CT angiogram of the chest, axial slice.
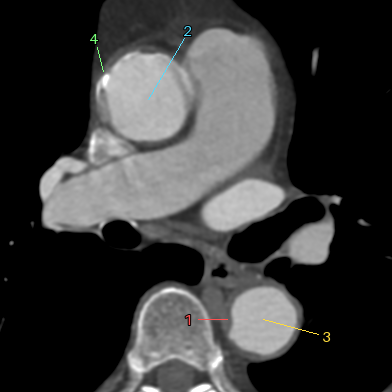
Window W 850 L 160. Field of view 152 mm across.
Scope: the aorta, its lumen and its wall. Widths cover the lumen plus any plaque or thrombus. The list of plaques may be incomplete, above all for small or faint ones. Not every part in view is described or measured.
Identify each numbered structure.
1. Non-calcified wall material in the descending aorta.
2. Contrast-filled lumen of the ascending aorta.
3. Contrast-filled lumen of the descending aorta.
4. Wall calcification in the ascending aorta.
Borderline calibre of the ascending aorta. Calcified plaque and non-calcified plaque or thrombus.